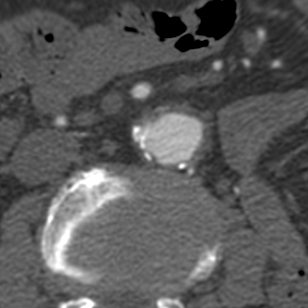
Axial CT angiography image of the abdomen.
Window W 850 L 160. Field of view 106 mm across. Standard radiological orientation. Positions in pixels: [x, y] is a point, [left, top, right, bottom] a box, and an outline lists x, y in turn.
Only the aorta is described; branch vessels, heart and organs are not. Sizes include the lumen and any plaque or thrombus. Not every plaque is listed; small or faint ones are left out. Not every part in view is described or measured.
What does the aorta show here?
Abdominal aorta: [133, 101, 208, 169]
- finding: single lumen, without aneurysm or stenosis
- size: diameter about 25 mm
- lumen: [174, 138], near 320 HU
- non-calcified wall material: outline [169, 101, 191, 105, 202, 114, 204, 121, 199, 122, 194, 116, 182, 112, 166, 112, 157, 120, 141, 122, 149, 109], along the anterior wall; outline [203, 136, 208, 137, 206, 150, 197, 161, 190, 163, 189, 158], on the left posterior side
- calcified plaque: [136, 130], on the right side; [147, 155], along the right posterior wall; [181, 166], along the posterior wall